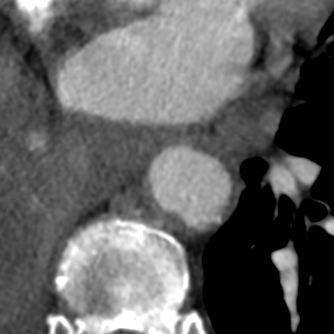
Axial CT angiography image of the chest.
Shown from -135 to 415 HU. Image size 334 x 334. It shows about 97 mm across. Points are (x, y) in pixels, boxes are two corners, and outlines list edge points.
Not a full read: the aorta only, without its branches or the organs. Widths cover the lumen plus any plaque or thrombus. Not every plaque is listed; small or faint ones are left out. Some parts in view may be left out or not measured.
Aorta:
Descending thoracic aorta (150, 139)-(238, 228): no aneurysm, dissection or stenosis, 26 x 26 mm. Patent lumen: (187, 182), near 220 HU. Non-calcified plaque or thrombus: (174, 217), on the right posterior side; outline (185, 139) (215, 144) (234, 163) (238, 193) (227, 214) (216, 214) (216, 207) (228, 197) (228, 175) (215, 159) (187, 148), along the left anterior wall.
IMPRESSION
No aneurysm, dissection or stenosis here. Atherosclerosis, with non-calcified plaque or thrombus.